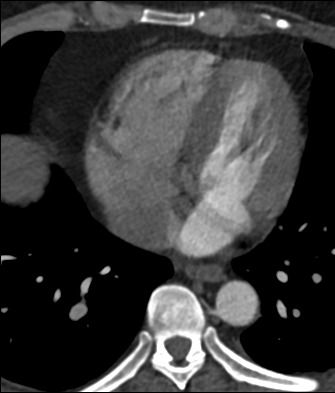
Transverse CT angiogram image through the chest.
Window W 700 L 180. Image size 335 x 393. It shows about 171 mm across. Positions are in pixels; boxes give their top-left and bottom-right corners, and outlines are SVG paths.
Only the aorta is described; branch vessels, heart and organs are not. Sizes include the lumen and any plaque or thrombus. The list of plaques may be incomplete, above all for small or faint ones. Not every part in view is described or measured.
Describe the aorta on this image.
[{"segment": "descending aorta", "location": "outline M228 283H244L256 296L254 312L245 323H232L217 313V297Z", "finding": "normal", "size": "measuring 22 by 20 mm", "lumen": "about 270 HU"}]